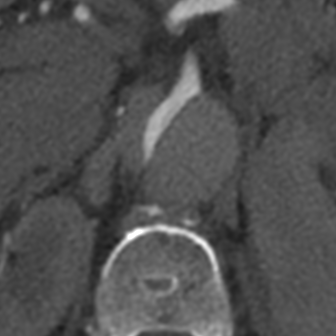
Transverse CT angiogram image through the abdomen.
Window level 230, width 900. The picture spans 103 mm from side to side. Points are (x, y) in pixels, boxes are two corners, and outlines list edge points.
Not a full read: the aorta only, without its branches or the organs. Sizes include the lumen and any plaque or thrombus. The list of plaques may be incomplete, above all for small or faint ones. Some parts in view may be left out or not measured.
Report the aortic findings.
Abdominal aorta (133, 94)-(230, 195): dissected segment, 32 x 30 mm. True lumen: (161, 117), on the right anterior side, near 370 HU. Non-calcified plaque or thrombus: outline (151, 102) (156, 105) (142, 121) (145, 125) (140, 132) (142, 160) (138, 164) (133, 156) (133, 124) (137, 114), along the right wall; outline (190, 100) (205, 102) (221, 113) (230, 131) (230, 160) (223, 178) (208, 191) (170, 195) (159, 191) (140, 169) (154, 156) (165, 129), on the left posterior side.